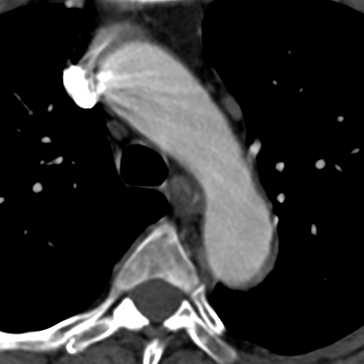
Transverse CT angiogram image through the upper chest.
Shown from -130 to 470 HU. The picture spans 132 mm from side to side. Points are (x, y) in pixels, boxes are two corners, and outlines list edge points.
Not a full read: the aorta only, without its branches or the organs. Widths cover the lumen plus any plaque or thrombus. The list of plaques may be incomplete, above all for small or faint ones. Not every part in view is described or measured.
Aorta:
Aortic arch outline (124, 43) (147, 43) (175, 59) (206, 92) (238, 145) (271, 224) (267, 255) (248, 280) (228, 283) (213, 274) (204, 237) (206, 193) (191, 170) (95, 95) (93, 76) (99, 61): single lumen, without aneurysm or stenosis, cut lengthwise, about 27 mm wide.
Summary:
No aneurysm, dissection or stenosis here.